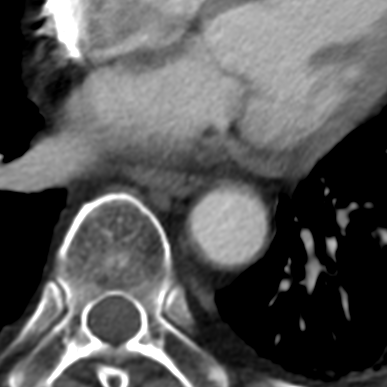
Axial CT angiography image of the chest.
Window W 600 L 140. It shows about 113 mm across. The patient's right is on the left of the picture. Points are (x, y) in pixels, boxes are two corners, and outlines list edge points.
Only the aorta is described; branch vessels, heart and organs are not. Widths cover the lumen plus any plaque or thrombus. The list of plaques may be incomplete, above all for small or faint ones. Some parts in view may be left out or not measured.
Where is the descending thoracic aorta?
(184, 193)-(264, 268).
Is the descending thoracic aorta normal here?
Single lumen, without aneurysm or stenosis.
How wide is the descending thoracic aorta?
Measuring 24 by 21 mm.
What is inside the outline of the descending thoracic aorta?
Patent lumen: about 250 HU. Non-calcified plaque or thrombus: (200, 253), on the right posterior side, about 60 HU.